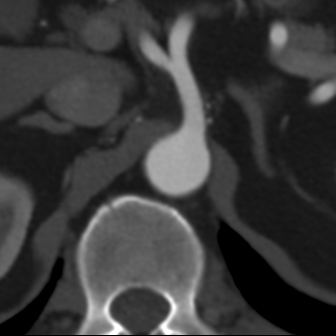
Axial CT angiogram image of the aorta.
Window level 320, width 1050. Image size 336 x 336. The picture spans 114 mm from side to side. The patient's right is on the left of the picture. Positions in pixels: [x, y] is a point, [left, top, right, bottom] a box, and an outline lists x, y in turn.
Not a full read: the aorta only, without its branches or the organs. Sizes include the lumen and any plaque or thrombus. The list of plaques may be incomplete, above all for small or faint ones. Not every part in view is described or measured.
FINDINGS
Aorta [145, 130, 210, 196]: no aneurysm, dissection or stenosis, about 22 mm across.
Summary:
No aneurysm, dissection or stenosis here.